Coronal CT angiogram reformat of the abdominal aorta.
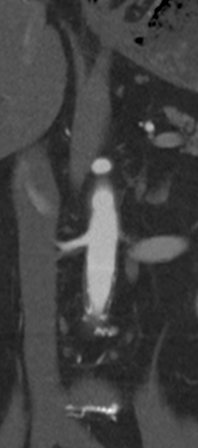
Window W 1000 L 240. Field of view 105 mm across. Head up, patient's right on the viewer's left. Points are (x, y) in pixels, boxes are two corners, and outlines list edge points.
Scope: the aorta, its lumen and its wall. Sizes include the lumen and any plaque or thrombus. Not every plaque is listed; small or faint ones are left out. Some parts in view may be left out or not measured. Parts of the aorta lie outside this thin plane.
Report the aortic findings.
Abdominal aorta (85, 190)-(116, 314): no aneurysm, dissection or stenosis, greatest width here about 15 mm.